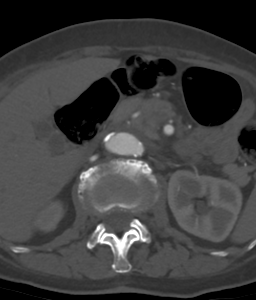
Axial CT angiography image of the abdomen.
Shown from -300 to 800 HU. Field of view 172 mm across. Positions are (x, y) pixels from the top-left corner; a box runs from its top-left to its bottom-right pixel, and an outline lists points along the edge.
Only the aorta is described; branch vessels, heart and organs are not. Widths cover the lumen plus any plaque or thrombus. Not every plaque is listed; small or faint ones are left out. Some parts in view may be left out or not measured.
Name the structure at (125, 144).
Lumen of the abdominal aorta.
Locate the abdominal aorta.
(106, 133)-(141, 156).
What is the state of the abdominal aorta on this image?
Not aneurysmal, dissected or narrowed.
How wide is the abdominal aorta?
Seen along its length, about 13 mm in width.
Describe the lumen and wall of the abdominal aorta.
Lumen: about 390 HU. Calcified plaque: (107, 138); (135, 155).